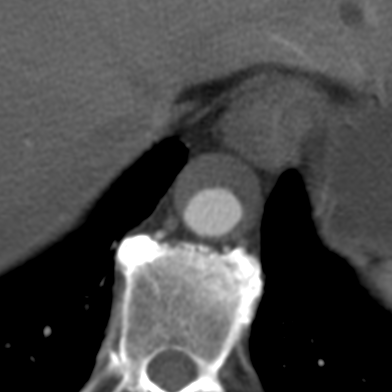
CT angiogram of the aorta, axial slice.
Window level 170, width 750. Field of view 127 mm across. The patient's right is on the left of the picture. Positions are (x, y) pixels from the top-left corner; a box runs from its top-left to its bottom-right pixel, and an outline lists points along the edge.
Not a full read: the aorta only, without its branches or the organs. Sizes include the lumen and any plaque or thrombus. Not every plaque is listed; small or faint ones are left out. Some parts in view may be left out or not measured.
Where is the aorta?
(173, 153)-(263, 241).
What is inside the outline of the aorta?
Patent lumen: outline (215, 188) (234, 197) (240, 207) (240, 218) (221, 235) (201, 235) (183, 214) (199, 192), on the posterior side, taking 30% of the vessel's area, near 290 HU. Wall thickening: (219, 172), along the anterior wall.
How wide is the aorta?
30 x 29 mm.
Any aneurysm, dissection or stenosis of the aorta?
Non-enhancing wall thickening beside a narrowed lumen.